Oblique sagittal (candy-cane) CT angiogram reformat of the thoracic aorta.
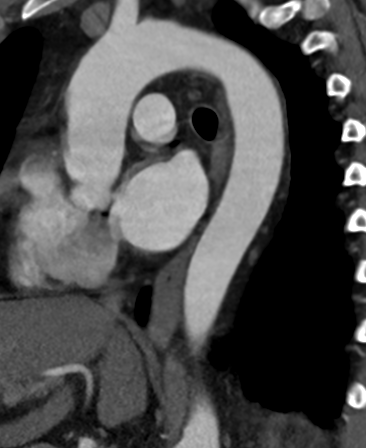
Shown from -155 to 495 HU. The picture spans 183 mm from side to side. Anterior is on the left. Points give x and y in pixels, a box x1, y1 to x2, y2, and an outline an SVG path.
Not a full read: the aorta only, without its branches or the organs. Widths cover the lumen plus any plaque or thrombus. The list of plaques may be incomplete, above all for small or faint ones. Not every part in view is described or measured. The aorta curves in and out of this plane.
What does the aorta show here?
Aorta from the ascending part to the descending thoracic part: outline M119 6L135 8L138 24L171 22L241 50L265 73L278 101L282 142L274 190L199 343L187 325L188 270L223 199L236 150L223 80L187 65L146 82L130 103L109 194H73L81 182L66 166L69 86Z
- finding: no aneurysm, dissection or stenosis
- size: greatest width here about 32 mm
Aorta from the descending thoracic part to the diaphragm: outline M203 402V407L207 406V411L214 418L217 447H176L184 438L196 408L202 407Z
- finding: unremarkable
- size: only partly in this plane